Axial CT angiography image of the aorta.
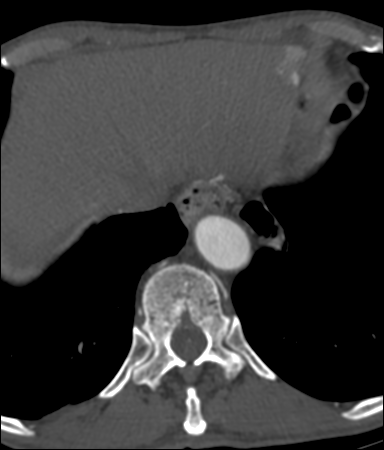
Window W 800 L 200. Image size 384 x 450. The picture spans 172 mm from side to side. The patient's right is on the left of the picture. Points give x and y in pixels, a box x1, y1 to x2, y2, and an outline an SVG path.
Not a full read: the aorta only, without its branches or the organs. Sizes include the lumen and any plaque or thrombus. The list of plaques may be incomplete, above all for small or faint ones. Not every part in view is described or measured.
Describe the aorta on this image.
Aorta outline M209 216L227 219L245 234L248 257L239 266L231 269L217 267L208 261L198 248L195 230L197 225Z: single lumen, without aneurysm or stenosis, about 21 mm wide, cut at a slant.